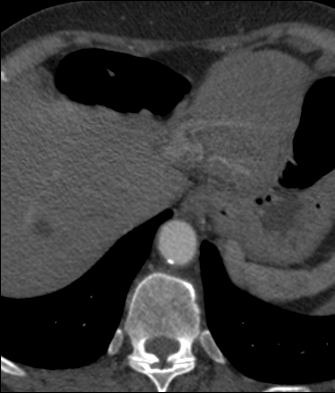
Axial CT angiogram image of the aorta.
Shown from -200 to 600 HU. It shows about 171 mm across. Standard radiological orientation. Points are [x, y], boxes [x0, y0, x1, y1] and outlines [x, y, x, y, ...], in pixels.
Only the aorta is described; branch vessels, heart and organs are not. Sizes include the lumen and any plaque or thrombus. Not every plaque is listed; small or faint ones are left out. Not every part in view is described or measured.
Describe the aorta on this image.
Aorta outline [172, 221, 185, 223, 192, 230, 194, 249, 193, 254, 185, 262, 168, 264, 160, 249, 160, 236, 162, 228]: not aneurysmal, dissected or narrowed, short axis about 18 mm (oblique cut). Patent lumen: about 280 HU. Wall calcification: [170, 261], along the posterior wall.